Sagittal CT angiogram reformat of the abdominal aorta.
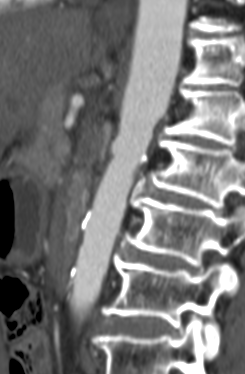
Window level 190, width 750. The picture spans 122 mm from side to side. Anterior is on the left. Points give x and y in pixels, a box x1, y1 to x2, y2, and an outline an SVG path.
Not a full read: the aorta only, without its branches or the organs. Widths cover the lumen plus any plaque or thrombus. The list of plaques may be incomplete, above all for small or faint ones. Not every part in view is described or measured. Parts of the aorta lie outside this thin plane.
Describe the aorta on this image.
Aorta from the descending thoracic part to the abdominal part outline M140 0H186L170 90L173 97L156 129L153 152L147 155L138 180L129 186L98 293L86 310H75L68 305L71 268L84 242L81 222L93 208L101 175L113 155L111 141L121 125Z: single lumen, without aneurysm or stenosis, up to about 23 mm wide on this picture. Non-calcified wall material: (x=150, y=147); (x=158, y=124). Calcified plaque: (x=73, y=271); (x=84, y=224); (x=144, y=158).